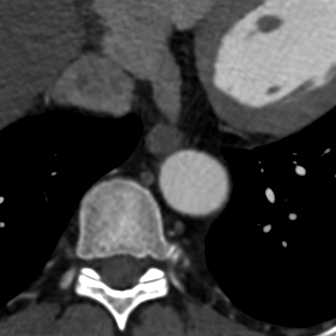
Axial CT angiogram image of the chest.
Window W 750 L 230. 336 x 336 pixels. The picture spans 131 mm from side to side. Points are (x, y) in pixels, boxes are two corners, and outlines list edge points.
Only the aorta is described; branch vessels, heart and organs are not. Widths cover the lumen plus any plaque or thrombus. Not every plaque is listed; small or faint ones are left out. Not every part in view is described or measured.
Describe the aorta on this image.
Descending aorta (160, 151)-(226, 214): unremarkable, 27 x 24 mm. Patent lumen: about 350 HU.